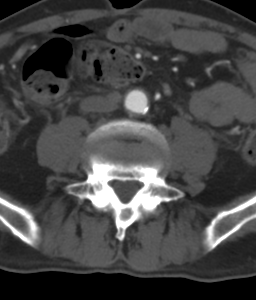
Axial CT angiogram image of the abdomen.
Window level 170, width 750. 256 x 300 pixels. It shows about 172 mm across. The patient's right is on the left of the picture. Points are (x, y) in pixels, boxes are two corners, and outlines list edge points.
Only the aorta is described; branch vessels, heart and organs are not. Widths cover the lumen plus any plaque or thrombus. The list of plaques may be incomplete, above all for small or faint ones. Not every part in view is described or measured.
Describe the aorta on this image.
Abdominal aorta (124, 87)-(150, 116): not aneurysmal, dissected or narrowed, 20 x 18 mm. Patent lumen: outline (132, 91) (139, 91) (146, 98) (146, 107) (140, 109) (138, 112) (136, 108) (133, 111) (125, 104) (127, 96), near 380 HU. Calcified plaque: (145, 109), on the left posterior side.